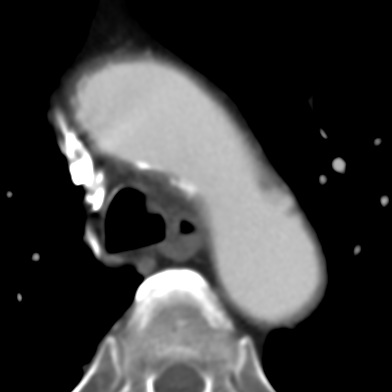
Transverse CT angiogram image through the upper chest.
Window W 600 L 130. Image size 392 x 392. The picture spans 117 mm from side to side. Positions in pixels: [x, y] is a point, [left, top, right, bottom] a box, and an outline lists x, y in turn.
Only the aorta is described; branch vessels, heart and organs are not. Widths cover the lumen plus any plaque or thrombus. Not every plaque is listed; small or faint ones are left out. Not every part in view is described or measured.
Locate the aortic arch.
Outline [124, 62, 155, 62, 191, 80, 241, 137, 261, 189, 290, 199, 290, 211, 301, 221, 317, 260, 317, 285, 294, 312, 260, 319, 245, 310, 219, 275, 204, 202, 170, 184, 158, 169, 135, 167, 101, 151, 78, 121, 76, 78].
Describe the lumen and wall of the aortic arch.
Lumen: near 280 HU. Wall calcification: [143, 165].
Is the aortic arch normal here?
No aneurysm, dissection or stenosis.
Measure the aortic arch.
Seen along its length, about 30 mm in width.